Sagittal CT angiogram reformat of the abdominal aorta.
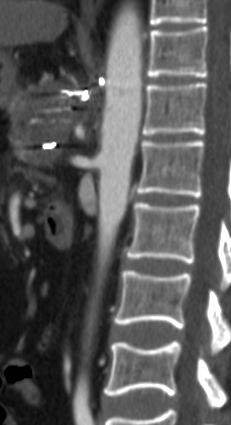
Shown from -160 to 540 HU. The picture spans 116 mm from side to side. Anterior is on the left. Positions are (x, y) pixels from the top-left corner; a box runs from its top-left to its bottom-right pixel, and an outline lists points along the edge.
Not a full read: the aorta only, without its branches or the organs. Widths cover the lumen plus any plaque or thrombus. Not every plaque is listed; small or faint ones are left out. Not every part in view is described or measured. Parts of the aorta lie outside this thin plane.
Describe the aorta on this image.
Aorta from the descending thoracic part to the abdominal part outline (125, 11) (134, 13) (138, 23) (141, 107) (137, 139) (130, 161) (125, 207) (114, 227) (109, 244) (103, 244) (100, 223) (100, 175) (102, 173) (95, 163) (95, 158) (102, 149) (102, 125) (108, 80) (106, 73) (110, 47) (118, 21): single lumen, without aneurysm or stenosis, greatest width here about 18 mm.